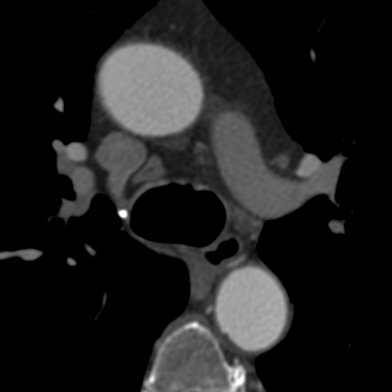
Transverse CT angiogram image through the chest.
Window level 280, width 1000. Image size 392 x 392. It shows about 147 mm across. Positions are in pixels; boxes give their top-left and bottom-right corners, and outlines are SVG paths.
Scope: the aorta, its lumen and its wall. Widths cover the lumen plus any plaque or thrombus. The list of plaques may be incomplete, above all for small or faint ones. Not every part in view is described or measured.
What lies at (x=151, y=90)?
Contrast-filled lumen of the ascending aorta.
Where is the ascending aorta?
x1=103 y1=45 x2=200 y2=134.
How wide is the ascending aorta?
Measuring 38 by 32 mm.
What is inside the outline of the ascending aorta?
Contrast-filled lumen: near 370 HU.
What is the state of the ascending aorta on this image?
Slightly wide (borderline), with no dissection or stenosis.
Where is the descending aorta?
x1=217 y1=267 x2=284 y2=351.
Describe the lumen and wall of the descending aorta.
Contrast-filled lumen: about 410 HU. Non-calcified plaque or thrombus: outline M222 331L227 332L243 350L234 349L221 336Z, on the right posterior side.
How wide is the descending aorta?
Diameter about 28 mm.
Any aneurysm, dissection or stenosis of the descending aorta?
Not aneurysmal, dissected or narrowed.